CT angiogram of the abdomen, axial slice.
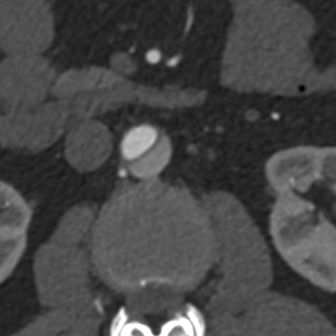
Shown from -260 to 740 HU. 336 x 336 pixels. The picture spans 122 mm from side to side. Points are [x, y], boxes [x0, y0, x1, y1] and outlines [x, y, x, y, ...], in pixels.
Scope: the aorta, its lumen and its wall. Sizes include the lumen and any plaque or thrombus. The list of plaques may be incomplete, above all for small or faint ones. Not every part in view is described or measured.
FINDINGS
Abdominal aorta [121, 126, 168, 176]: dissection, measuring 19 by 17 mm. True lumen: [136, 139], along the right anterior wall. False lumen: [156, 161], on the left posterior side, near 220 HU.
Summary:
Dissection of the abdominal aorta.